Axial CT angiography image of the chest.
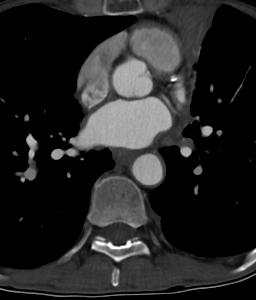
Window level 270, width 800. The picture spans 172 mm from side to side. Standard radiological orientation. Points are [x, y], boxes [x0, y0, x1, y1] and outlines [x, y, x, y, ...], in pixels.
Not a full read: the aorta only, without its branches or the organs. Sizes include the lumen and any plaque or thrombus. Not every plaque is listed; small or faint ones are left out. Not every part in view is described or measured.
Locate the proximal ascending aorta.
[113, 59, 151, 96].
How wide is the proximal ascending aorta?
27 x 26 mm.
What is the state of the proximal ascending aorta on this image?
Single lumen, without aneurysm or stenosis.
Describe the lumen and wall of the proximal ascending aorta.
Lumen: near 400 HU.
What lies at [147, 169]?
Lumen of the descending aorta.
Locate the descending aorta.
[133, 154, 161, 184].
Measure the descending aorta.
About 20 mm across.
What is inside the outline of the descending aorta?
Lumen: near 370 HU.
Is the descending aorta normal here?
Not aneurysmal, dissected or narrowed.